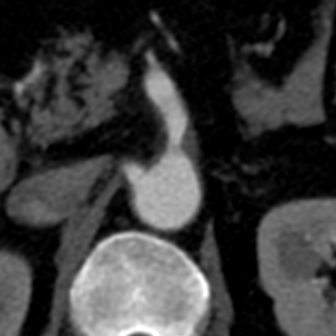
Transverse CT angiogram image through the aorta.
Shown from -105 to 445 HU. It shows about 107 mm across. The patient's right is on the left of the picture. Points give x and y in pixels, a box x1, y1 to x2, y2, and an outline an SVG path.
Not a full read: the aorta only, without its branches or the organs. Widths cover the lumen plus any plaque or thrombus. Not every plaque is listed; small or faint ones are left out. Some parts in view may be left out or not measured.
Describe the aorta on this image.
[{"segment": "aorta", "location": "x1=129 y1=149 x2=198 y2=228", "finding": "no aneurysm, dissection or stenosis", "size": "25 x 22 mm"}]